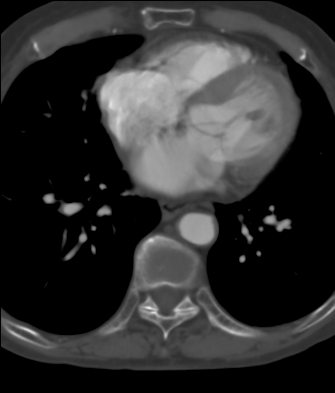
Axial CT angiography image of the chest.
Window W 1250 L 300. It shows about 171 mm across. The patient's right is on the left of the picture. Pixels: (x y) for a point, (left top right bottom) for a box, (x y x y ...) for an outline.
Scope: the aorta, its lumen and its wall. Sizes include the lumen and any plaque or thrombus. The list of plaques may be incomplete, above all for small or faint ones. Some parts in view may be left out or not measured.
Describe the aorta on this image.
Descending thoracic aorta: (179 214 214 244)
- finding: not aneurysmal, dissected or narrowed
- size: measuring 19 by 16 mm